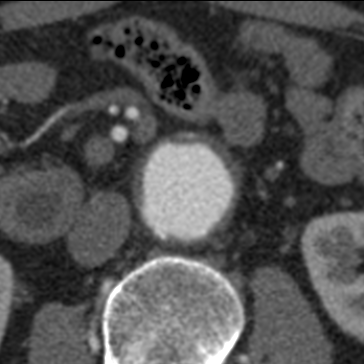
CT angiography of the abdomen, axial slice.
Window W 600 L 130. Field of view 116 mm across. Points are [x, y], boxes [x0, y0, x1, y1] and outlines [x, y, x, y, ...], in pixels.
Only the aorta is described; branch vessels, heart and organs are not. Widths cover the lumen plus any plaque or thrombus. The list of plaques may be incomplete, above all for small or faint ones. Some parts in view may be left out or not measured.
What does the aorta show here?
Abdominal aorta [130, 131, 240, 241]: aneurysmal dilatation, diameter about 35 mm. Lumen: outline [166, 143, 200, 143, 219, 158, 228, 172, 232, 184, 228, 207, 207, 230, 200, 230, 200, 237, 157, 235, 142, 213, 146, 165, 159, 146]. Non-calcified wall material: outline [179, 132, 188, 139, 187, 144, 160, 144, 147, 161, 143, 171, 143, 205, 136, 210, 130, 181, 138, 156, 155, 139], along the right anterior wall; outline [199, 135, 215, 139, 232, 157, 240, 181, 236, 207, 214, 233, 210, 228, 229, 207, 233, 184, 220, 158, 197, 141], on the left side.